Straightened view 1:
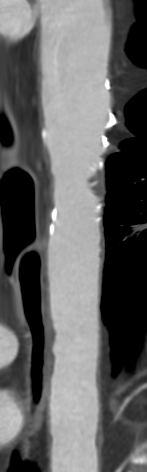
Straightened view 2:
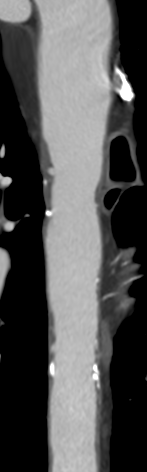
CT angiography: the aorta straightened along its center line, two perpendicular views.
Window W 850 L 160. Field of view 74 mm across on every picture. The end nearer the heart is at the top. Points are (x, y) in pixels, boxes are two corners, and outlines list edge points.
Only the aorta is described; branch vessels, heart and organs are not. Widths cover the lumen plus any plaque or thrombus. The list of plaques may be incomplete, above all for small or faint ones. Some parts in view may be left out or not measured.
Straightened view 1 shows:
Aorta from the ascending part to the descending thoracic part (37, 0)-(115, 471): not aneurysmal, dissected or narrowed, up to about 34 mm wide on this picture. Non-calcified wall material: (52, 334). Calcified plaque: (44, 134); (54, 214); (98, 207); (105, 142); (107, 85); (112, 122).
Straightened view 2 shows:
Aorta from the ascending part to the descending thoracic part (35, 0)-(113, 471): slightly wide in the ascending part (borderline), with no dissection or stenosis, up to about 35 mm wide on this picture. Non-calcified wall material: (48, 164); (50, 192). Calcified plaque: (48, 213); (52, 367); (95, 376).
Summary:
Borderline calibre of the ascending aorta. Atherosclerosis, with calcified plaque and non-calcified plaque or thrombus.